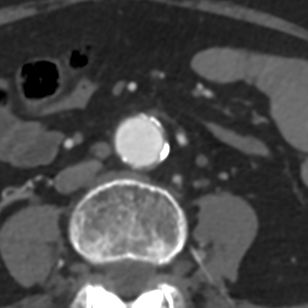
Transverse CT angiography image through the abdomen.
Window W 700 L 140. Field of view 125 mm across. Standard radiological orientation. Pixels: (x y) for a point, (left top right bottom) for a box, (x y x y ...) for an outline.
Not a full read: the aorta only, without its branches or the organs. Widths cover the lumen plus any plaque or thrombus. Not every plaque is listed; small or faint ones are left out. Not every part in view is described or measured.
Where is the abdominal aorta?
(116 114 169 169).
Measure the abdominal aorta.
Measuring 23 by 22 mm.
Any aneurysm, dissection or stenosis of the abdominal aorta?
Not aneurysmal, dissected or narrowed.
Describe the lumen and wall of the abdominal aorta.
Patent lumen: outline (138 116 153 124 163 139 158 158 150 164 142 164 141 161 133 163 116 149 119 126 126 119), near 350 HU. Calcified plaque: (165 152), along the left posterior wall.